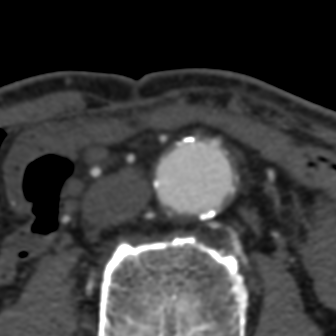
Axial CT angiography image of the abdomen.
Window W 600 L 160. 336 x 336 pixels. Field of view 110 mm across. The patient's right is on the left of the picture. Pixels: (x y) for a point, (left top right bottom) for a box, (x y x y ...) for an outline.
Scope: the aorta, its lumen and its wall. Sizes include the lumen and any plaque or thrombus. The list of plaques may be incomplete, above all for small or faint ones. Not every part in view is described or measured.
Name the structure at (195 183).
Contrast-filled lumen of the abdominal aorta.
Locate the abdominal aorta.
(154 136 239 225).
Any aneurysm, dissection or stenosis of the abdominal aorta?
Wider than usual; no dissection or stenosis.
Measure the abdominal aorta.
Diameter about 28 mm.
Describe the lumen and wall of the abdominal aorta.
Contrast-filled lumen: (195 183). Non-calcified plaque or thrombus: (189 218), on the posterior side, near 40 HU.